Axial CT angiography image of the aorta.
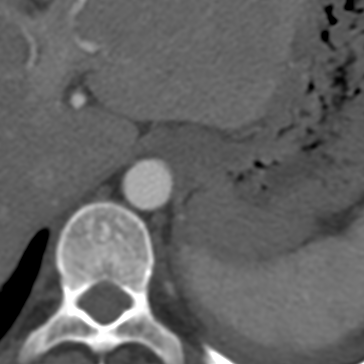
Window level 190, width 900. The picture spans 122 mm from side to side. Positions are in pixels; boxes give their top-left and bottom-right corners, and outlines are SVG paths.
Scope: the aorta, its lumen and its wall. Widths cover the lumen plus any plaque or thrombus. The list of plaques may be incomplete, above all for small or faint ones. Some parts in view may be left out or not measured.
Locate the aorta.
Outline M143 162L166 166L176 182L172 200L155 211L138 207L127 192V176Z.
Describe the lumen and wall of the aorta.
Lumen: about 330 HU.
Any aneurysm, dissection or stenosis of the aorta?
Unremarkable.
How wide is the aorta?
Diameter about 17 mm.